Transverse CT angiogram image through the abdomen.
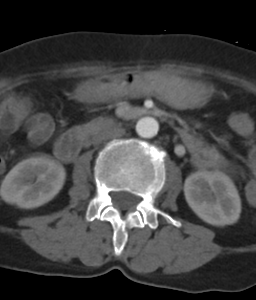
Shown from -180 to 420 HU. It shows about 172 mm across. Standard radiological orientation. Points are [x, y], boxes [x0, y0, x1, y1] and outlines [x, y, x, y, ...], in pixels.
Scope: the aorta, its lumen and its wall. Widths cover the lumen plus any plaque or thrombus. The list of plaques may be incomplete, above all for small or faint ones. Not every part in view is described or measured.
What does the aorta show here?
Abdominal aorta outline [145, 117, 153, 118, 157, 123, 156, 132, 149, 137, 141, 136, 136, 129, 138, 121]: not aneurysmal, dissected or narrowed, diameter about 14 mm. Lumen: near 270 HU.